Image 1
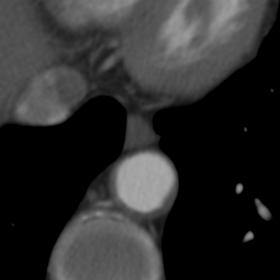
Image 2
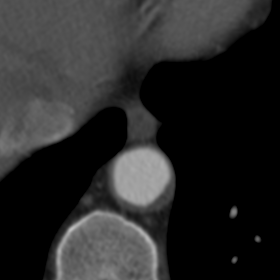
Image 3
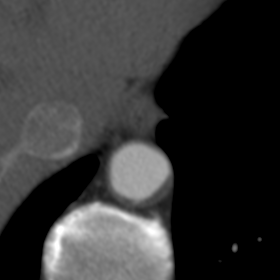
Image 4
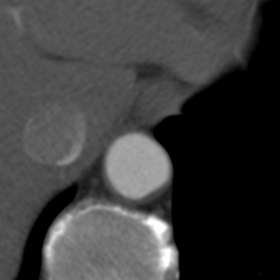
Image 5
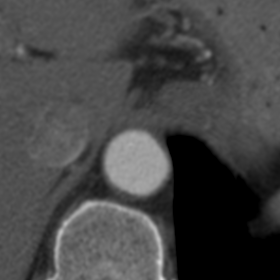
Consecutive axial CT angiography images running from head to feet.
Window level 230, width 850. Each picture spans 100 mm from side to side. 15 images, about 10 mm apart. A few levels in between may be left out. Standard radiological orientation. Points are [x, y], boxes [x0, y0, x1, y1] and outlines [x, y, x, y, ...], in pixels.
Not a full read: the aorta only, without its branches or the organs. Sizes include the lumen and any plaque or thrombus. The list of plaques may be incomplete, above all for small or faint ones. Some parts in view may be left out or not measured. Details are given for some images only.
Image 3. Descending thoracic aorta [104, 144, 171, 207]: single lumen, without aneurysm or stenosis, diameter about 23 mm. Patent lumen: [137, 171]. Non-calcified plaque or thrombus: [158, 194], on the left posterior side.
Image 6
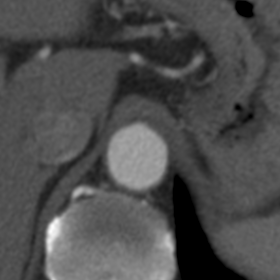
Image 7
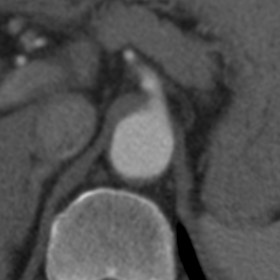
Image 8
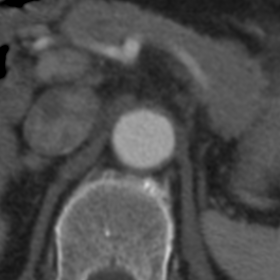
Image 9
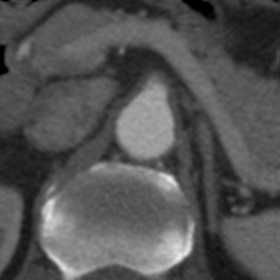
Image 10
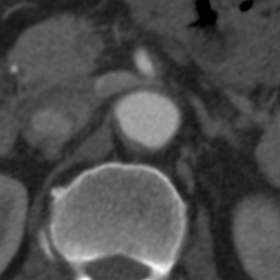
Image 9. Aorta [117, 97, 173, 158]: not aneurysmal, dissected or narrowed, diameter about 21 mm.
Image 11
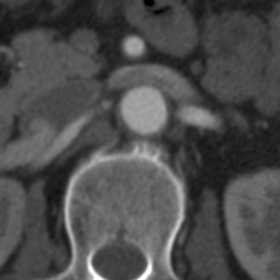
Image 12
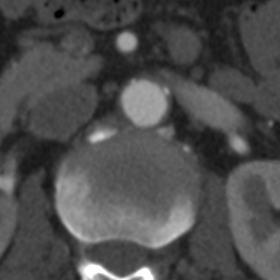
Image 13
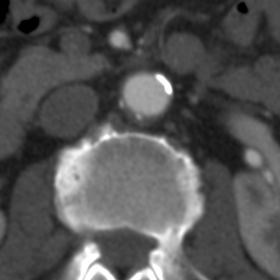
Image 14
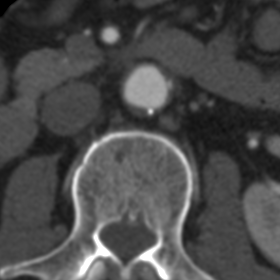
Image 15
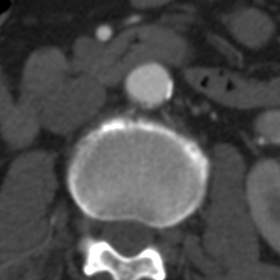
Image 13. Abdominal aorta [117, 74, 171, 126]: not aneurysmal, dissected or narrowed, 21 x 17 mm. Patent lumen: [143, 95]. Non-calcified plaque or thrombus: [129, 114], on the right posterior side; [149, 120], on the posterior side. Wall calcification: [168, 88], along the left anterior wall.
Summary:
No aneurysm, dissection or stenosis on these images. Atherosclerosis, with calcified and non-calcified wall material.